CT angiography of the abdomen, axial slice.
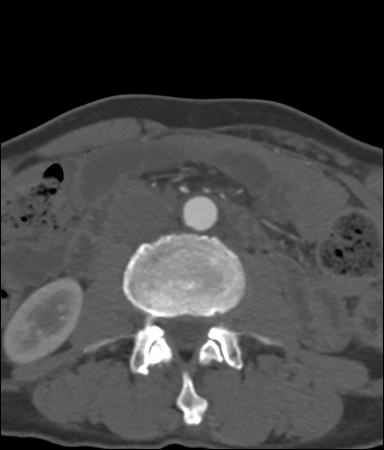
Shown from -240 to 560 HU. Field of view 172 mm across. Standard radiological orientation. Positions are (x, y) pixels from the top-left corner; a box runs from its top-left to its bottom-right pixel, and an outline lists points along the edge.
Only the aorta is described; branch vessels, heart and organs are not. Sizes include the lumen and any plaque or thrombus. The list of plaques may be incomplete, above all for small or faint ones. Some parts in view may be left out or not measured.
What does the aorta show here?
Abdominal aorta outline (195, 198) (206, 198) (215, 209) (213, 220) (205, 228) (196, 228) (186, 219) (186, 204): normal, diameter about 14 mm.